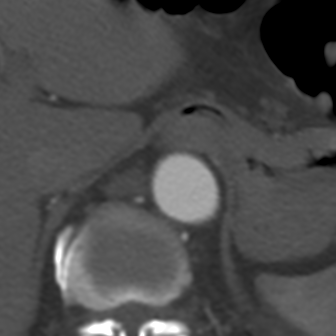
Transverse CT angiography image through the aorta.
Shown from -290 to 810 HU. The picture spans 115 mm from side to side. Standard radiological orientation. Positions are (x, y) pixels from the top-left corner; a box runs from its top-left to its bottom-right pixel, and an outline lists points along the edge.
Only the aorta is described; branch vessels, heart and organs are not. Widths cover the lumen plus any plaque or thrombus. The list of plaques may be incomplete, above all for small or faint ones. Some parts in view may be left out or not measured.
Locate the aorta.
(153, 155)-(217, 221).
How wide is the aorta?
Measuring 24 by 21 mm.
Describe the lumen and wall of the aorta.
Lumen: near 410 HU.
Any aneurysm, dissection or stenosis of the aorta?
Single lumen, without aneurysm or stenosis.